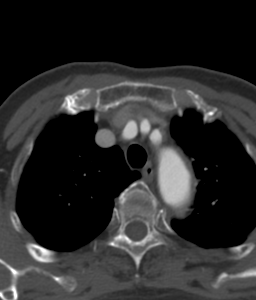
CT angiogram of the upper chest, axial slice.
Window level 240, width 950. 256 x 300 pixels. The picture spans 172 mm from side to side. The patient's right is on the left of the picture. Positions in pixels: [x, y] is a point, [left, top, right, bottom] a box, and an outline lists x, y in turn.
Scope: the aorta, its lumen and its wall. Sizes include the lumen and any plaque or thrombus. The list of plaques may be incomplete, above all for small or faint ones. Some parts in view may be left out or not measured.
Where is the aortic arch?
[158, 148, 190, 206].
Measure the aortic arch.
Seen along its length, about 22 mm in width.
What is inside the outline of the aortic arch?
Patent lumen: near 470 HU.
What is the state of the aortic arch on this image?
Not aneurysmal, dissected or narrowed.